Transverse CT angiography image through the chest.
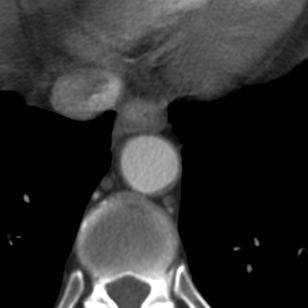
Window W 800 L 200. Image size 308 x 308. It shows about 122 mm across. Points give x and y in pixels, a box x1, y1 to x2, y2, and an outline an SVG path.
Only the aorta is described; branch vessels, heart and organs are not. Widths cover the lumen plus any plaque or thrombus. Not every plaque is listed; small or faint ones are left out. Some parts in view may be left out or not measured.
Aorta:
Descending thoracic aorta outline M143 133H156L168 138L180 157V171L175 183L156 195H143L131 190L118 170V158L124 145Z: no aneurysm, dissection or stenosis, diameter about 25 mm. Contrast-filled lumen: outline M139 137L161 140L175 154V176L158 190L140 191L124 175L122 155L129 143Z, about 310 HU. Non-calcified wall material: (x=167, y=187), on the left posterior side.
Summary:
No aneurysm, dissection or stenosis here. Atherosclerosis, with non-calcified plaque or thrombus.